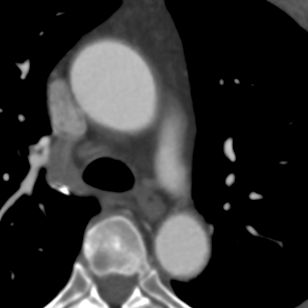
CT angiography of the chest, axial slice.
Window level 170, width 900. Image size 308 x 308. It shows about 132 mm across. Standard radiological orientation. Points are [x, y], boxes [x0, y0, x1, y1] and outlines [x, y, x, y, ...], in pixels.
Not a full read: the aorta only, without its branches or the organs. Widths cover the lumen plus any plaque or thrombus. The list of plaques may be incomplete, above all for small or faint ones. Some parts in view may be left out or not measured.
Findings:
Ascending aorta [72, 42, 155, 130]: single lumen, without aneurysm or stenosis, about 33 mm wide, cut at a slant.
Descending thoracic aorta [156, 215, 205, 274]: single lumen, without aneurysm or stenosis, measuring 26 by 21 mm.
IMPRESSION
No aneurysm, dissection or stenosis here.